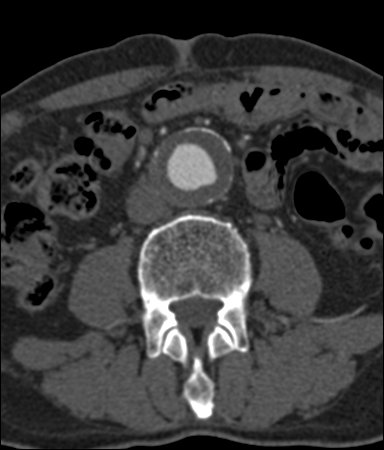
CT angiography of the abdomen, axial slice.
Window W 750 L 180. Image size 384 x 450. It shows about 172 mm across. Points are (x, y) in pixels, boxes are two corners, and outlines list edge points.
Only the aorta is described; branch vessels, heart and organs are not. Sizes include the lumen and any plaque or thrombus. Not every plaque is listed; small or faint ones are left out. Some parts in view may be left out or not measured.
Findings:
Abdominal aorta outline (194, 126) (212, 129) (227, 141) (231, 159) (230, 182) (224, 192) (208, 204) (179, 206) (163, 198) (153, 185) (150, 177) (150, 159) (155, 148) (168, 135) (179, 129): aneurysm, about 37 mm across. Patent lumen: (189, 167), near 300 HU. Non-calcified plaque or thrombus: (198, 196), near 30 HU.
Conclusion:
Aneurysm of the abdominal aorta. Non-calcified plaque or thrombus.